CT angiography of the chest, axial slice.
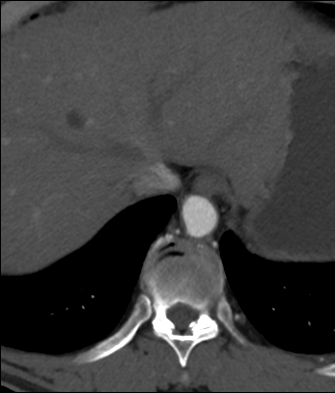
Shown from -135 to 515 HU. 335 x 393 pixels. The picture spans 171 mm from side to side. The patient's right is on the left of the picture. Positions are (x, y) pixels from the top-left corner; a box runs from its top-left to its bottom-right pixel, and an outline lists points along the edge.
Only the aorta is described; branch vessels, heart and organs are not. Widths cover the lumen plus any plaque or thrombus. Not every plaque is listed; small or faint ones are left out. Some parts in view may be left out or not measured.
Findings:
Descending aorta outline (188, 197) (205, 198) (216, 213) (213, 228) (202, 236) (191, 236) (187, 232) (183, 219) (183, 204): not aneurysmal, dissected or narrowed, 21 x 17 mm.
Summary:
No aneurysm, dissection or stenosis here.